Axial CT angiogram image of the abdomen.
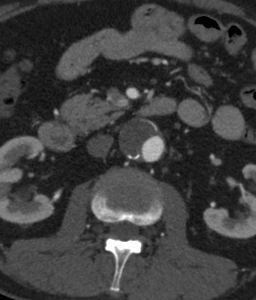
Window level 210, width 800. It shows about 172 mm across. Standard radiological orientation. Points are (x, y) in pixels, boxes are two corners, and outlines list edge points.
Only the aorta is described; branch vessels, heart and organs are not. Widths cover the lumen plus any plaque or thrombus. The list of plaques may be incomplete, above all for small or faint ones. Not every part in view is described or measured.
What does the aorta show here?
Abdominal aorta (120, 120)-(163, 160): dissection, with two lumens, about 29 mm across. True lumen: outline (154, 136) (162, 140) (163, 148) (156, 159) (146, 160) (142, 156) (143, 144), on the left posterior side, near 370 HU. False lumen: outline (135, 120) (148, 121) (155, 131) (159, 132) (159, 135) (148, 138) (142, 144) (140, 153) (137, 151) (137, 154) (134, 156) (128, 153) (126, 155) (120, 145) (120, 135) (124, 127), on the right anterior side, near 20 HU.